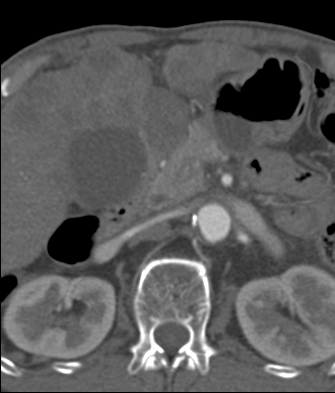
Transverse CT angiography image through the abdomen.
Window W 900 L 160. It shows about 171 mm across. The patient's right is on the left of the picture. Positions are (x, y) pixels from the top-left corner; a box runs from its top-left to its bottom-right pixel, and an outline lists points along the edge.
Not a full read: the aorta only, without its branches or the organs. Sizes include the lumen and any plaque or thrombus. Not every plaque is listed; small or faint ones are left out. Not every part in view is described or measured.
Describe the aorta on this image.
[{"segment": "abdominal aorta", "location": "(191, 203)-(230, 244)", "finding": "not aneurysmal, dissected or narrowed", "size": "22 x 20 mm", "contrast-filled lumen": "outline (214, 204) (224, 210) (230, 218) (230, 222) (224, 236) (212, 241) (204, 236) (197, 215) (203, 207), about 350 HU", "non-calcified wall material": "(198, 233), on the right posterior side", "calcified plaque": "(194, 217), along the right wall"}]